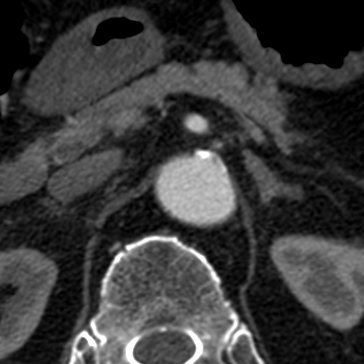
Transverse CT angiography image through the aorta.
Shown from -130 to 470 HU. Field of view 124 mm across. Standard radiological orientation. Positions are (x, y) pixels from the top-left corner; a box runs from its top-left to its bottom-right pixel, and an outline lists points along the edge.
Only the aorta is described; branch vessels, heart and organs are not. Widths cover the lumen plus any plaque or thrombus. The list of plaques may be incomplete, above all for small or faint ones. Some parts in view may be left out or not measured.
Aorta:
Aorta outline (192, 145) (218, 151) (232, 165) (238, 183) (234, 207) (218, 223) (200, 229) (174, 223) (160, 209) (154, 191) (160, 165) (174, 151): no aneurysm, dissection or stenosis, about 28 mm across. Lumen: outline (194, 155) (212, 161) (219, 159) (234, 191) (234, 207) (218, 221) (186, 221) (173, 215) (158, 197) (162, 167) (170, 161), about 290 HU. Non-calcified wall material: (187, 152), on the anterior side; (229, 171), on the left side. Calcified plaque: (204, 154), along the anterior wall.
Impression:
No aneurysm, dissection or stenosis here. Atherosclerosis, with calcified plaque and non-calcified plaque or thrombus.